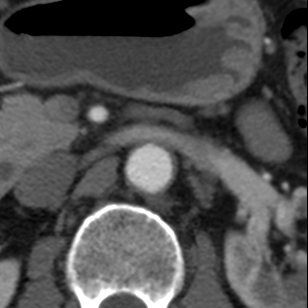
Transverse CT angiography image through the abdomen.
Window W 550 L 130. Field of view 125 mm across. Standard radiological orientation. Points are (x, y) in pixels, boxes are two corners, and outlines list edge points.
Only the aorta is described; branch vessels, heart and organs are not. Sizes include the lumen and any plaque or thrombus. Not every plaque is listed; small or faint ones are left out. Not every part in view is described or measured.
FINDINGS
Abdominal aorta outline (143, 145) (163, 147) (175, 159) (175, 182) (168, 191) (158, 196) (140, 194) (131, 187) (126, 177) (128, 159): not aneurysmal, dissected or narrowed, about 21 mm across. Patent lumen: (149, 168), about 260 HU. Non-calcified plaque or thrombus: (168, 185), along the left posterior wall.
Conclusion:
No aneurysm, dissection or stenosis here. Atherosclerosis, with non-calcified plaque or thrombus.